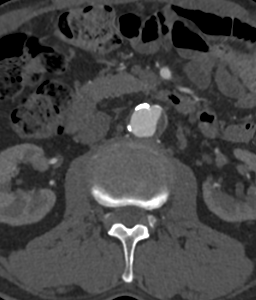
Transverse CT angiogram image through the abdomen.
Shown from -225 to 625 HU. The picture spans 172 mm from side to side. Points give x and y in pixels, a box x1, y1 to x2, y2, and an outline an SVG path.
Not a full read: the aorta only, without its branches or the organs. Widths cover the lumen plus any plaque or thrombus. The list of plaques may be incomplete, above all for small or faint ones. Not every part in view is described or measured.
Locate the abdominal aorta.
x1=127 y1=103 x2=165 y2=136.
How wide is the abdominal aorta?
Measuring 27 by 23 mm.
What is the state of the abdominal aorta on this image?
Wall thickening from plaque or thrombus, without a tight stenosis.
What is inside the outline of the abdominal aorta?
Contrast-filled lumen: (x=144, y=123), 60% of the cross-section. Non-calcified wall material: (x=161, y=125), on the left side. Wall calcification: (x=129, y=128), along the right posterior wall; (x=145, y=105), along the anterior wall.